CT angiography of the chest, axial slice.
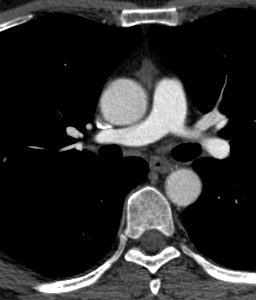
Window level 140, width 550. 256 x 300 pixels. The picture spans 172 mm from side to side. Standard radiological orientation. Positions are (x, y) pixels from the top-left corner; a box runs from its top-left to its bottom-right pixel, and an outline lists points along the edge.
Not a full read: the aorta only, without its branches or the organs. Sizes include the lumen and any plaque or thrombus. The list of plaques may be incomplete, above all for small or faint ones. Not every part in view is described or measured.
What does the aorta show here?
[{"segment": "ascending aorta", "location": "(101, 79)-(146, 124)", "finding": "single lumen, without aneurysm or stenosis", "size": "about 31 mm across", "lumen": "near 260 HU"},
{"segment": "descending thoracic aorta", "location": "(167, 169)-(199, 205)", "finding": "normal", "size": "about 23 mm across", "lumen": "about 240 HU"}]